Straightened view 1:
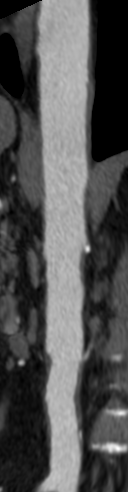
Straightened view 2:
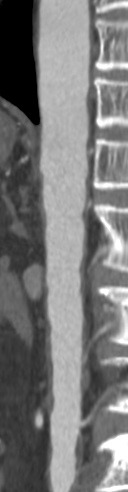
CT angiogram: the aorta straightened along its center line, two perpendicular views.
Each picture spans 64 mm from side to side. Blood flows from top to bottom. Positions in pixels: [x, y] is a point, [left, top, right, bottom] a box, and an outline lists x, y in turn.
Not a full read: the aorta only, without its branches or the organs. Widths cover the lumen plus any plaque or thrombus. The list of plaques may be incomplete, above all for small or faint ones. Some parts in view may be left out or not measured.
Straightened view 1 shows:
Aorta from the descending thoracic part to the abdominal part [37, 0, 91, 491]: single lumen, without aneurysm or stenosis, up to about 26 mm wide on this picture. Non-calcified wall material: [47, 419]; [48, 363]; [76, 396].
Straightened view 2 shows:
Aorta from the descending thoracic part to the abdominal part [38, 0, 90, 491]: single lumen, without aneurysm or stenosis, greatest width here about 26 mm. Non-calcified wall material: [48, 356]; [50, 402].
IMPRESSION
No aneurysm, dissection or stenosis here. Atherosclerosis, with non-calcified plaque or thrombus.